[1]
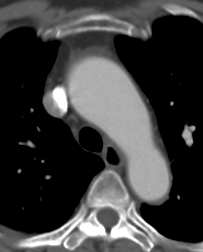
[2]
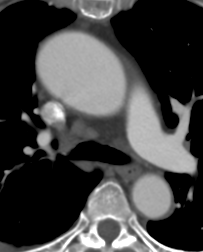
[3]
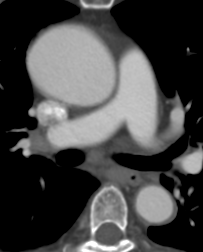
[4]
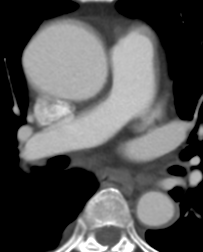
CT angiogram of the aorta, axial stack going downward.
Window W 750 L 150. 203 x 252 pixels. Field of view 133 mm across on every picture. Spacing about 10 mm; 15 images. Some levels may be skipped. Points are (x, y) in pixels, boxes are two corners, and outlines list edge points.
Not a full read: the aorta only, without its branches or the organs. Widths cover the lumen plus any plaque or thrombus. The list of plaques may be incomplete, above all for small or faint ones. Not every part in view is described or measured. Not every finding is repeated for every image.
Image 1. Aortic arch outline (92, 58) (101, 58) (116, 65) (126, 75) (143, 104) (148, 118) (152, 145) (163, 160) (167, 173) (166, 190) (159, 197) (147, 199) (142, 197) (135, 190) (130, 179) (128, 155) (103, 129) (82, 115) (71, 102) (68, 91) (71, 73) (79, 63): aneurysm, cut lengthwise, about 39 mm wide.
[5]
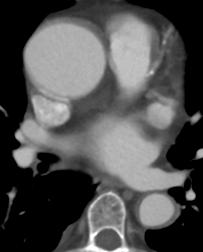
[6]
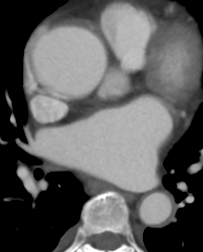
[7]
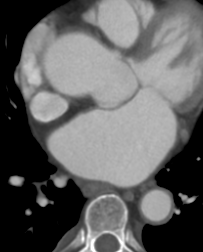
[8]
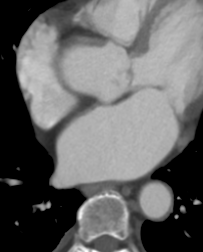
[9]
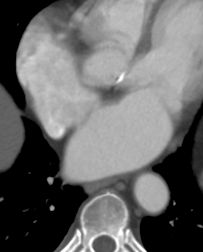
Image 6. Proximal ascending aorta outline (59, 27) (84, 29) (94, 35) (104, 49) (104, 71) (96, 84) (82, 94) (64, 95) (57, 93) (45, 86) (35, 72) (33, 63) (35, 44) (45, 31): aneurysm, 49 x 45 mm. Descending aorta outline (158, 192) (167, 193) (174, 200) (176, 207) (175, 215) (161, 226) (147, 223) (141, 216) (141, 206) (144, 200) (148, 196): no aneurysm, dissection or stenosis, diameter about 23 mm. Contrast-filled lumen: (157, 212). Non-calcified wall material: (173, 212), on the left side.
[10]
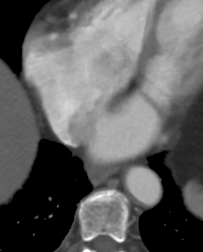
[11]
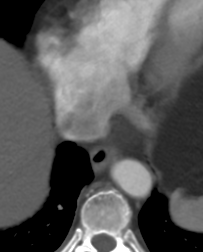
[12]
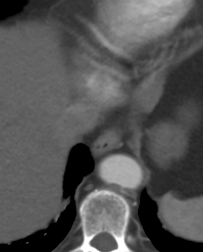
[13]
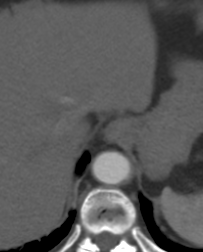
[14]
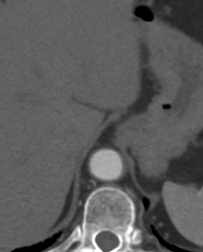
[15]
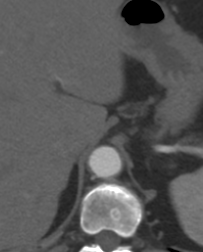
Image 10. Descending aorta outline (136, 167) (147, 169) (157, 180) (159, 187) (158, 195) (151, 203) (139, 199) (128, 186) (128, 175) (131, 170): not aneurysmal, dissected or narrowed, short axis about 18 mm (oblique cut).
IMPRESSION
Aneurysm of the ascending aorta and aortic arch, seen from images 1 to 6, widest on image 5 (short axis about 49 mm). Non-calcified plaque or thrombus.